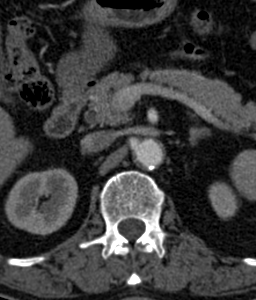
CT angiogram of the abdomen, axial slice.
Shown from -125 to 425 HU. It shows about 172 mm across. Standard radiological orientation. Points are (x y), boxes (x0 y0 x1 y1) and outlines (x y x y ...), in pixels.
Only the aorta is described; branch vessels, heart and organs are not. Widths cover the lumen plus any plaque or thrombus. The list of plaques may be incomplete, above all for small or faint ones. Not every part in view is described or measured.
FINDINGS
Abdominal aorta (134 139 164 169): no aneurysm, dissection or stenosis, about 21 mm across. Lumen: outline (145 139 152 139 161 149 161 160 157 164 155 162 149 162 145 166 137 159 135 151), near 230 HU. Wall calcification: (151 167), on the posterior side.
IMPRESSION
No aneurysm, dissection or stenosis here. Atherosclerosis, with aortic wall calcification.